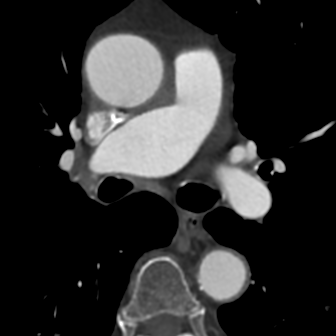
Transverse CT angiogram image through the chest.
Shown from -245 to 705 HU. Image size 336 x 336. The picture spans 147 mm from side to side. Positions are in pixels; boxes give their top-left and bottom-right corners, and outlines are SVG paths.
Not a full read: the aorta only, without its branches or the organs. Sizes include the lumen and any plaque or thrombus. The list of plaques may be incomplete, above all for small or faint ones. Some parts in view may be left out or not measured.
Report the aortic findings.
Ascending aorta: x1=86 y1=35 x2=161 y2=105
- finding: no aneurysm, dissection or stenosis
- size: measuring 33 by 31 mm
- lumen: near 440 HU
Descending thoracic aorta: x1=199 y1=252 x2=244 y2=297
- finding: single lumen, without aneurysm or stenosis
- size: diameter about 20 mm
- lumen: about 430 HU